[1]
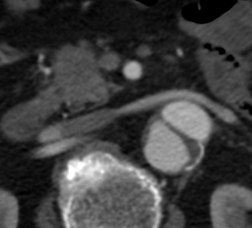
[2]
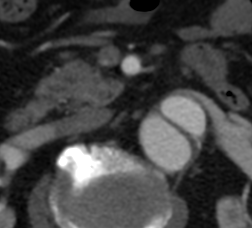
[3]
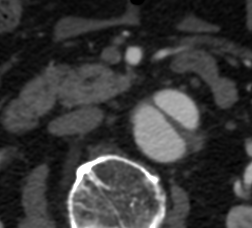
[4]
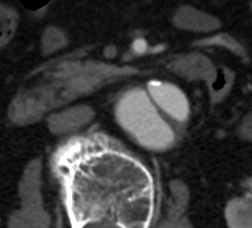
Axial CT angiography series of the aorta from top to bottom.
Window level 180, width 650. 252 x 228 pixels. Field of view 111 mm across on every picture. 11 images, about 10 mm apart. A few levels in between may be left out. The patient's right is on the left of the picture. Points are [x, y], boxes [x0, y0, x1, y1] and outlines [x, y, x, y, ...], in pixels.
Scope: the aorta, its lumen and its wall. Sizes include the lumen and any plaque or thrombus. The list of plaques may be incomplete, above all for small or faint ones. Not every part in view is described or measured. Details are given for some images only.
Image 3. Abdominal aorta outline [165, 90, 184, 95, 197, 112, 195, 138, 191, 148, 182, 157, 172, 161, 160, 161, 150, 157, 141, 149, 135, 135, 135, 115]: dissected, with a true and a false lumen, 32 x 27 mm. True lumen: [178, 106], on the left anterior side. False lumen: [157, 138], along the right posterior wall, near 250 HU. Non-calcified wall material: [187, 135], on the left side.
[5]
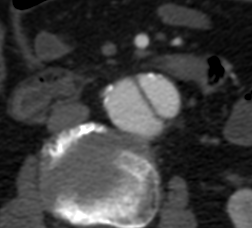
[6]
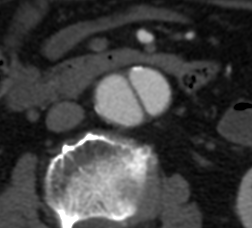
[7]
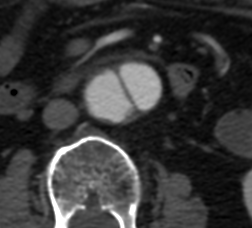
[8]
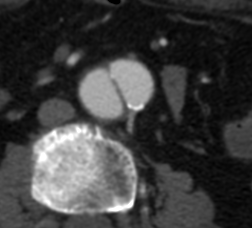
Image 6. Abdominal aorta outline [136, 67, 153, 70, 163, 78, 168, 86, 168, 101, 165, 106, 159, 112, 143, 115, 136, 123, 131, 124, 102, 117, 97, 112, 97, 89, 100, 84, 108, 77, 124, 77]: dissection, with two lumens, measuring 34 by 23 mm. True lumen: [153, 90], along the left wall. False lumen: [117, 100], on the right side, near 270 HU. Calcified plaque: [136, 69], on the anterior side.
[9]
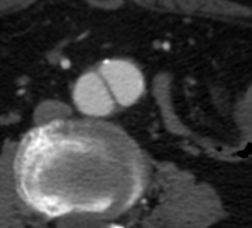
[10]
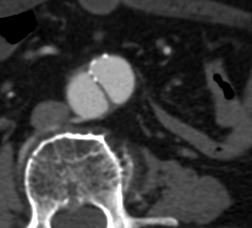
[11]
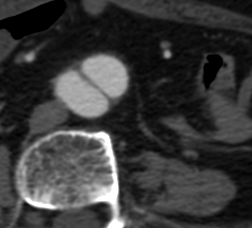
Image 9. Abdominal aorta outline [106, 60, 126, 61, 132, 64, 142, 77, 142, 91, 132, 102, 119, 103, 106, 114, 88, 114, 79, 108, 74, 98, 76, 84, 83, 75, 98, 70]: dissection, with two lumens, measuring 32 by 21 mm. True lumen: [125, 81], along the left anterior wall. False lumen: [92, 96], on the right posterior side, near 280 HU. Calcified plaque: [106, 62], on the anterior side.
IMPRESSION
Dissection of the aorta, seen from images 1 to 11, widest on image 4 (short axis about 28 mm). Calcified plaque.